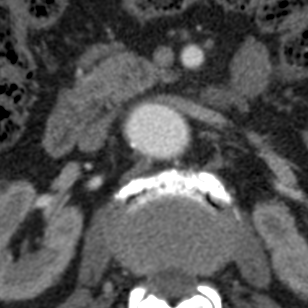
Transverse CT angiography image through the abdomen.
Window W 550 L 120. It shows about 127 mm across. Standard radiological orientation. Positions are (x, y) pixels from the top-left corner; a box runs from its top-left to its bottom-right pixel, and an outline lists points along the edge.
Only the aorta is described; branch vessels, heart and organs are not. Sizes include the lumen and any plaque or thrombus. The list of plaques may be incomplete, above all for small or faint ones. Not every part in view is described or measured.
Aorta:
Abdominal aorta (127, 104)-(186, 157): no aneurysm, dissection or stenosis, short axis about 22 mm (oblique cut).
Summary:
No aneurysm, dissection or stenosis here.